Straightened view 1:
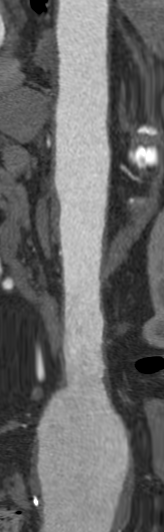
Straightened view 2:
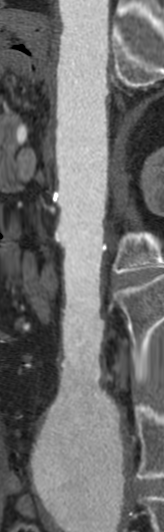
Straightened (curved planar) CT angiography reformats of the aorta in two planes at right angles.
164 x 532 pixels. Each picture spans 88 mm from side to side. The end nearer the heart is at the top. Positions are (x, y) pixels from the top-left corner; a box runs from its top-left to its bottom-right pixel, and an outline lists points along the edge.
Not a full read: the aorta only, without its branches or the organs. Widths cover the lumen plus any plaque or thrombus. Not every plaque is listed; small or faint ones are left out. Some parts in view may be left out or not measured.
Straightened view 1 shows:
Aorta from the descending thoracic part to the abdominal part (50, 0)-(112, 377): not aneurysmal, dissected or narrowed, up to about 30 mm wide on this picture. Non-calcified wall material: outline (53, 37) (56, 39) (58, 52) (58, 68) (56, 70) (58, 93) (56, 99) (53, 99) (51, 94) (55, 87) (50, 72) (53, 65) (51, 61) (54, 53); (56, 5); (104, 347).
Abdominal aorta (29, 363)-(132, 531): aneurysmal dilatation, greatest width here about 54 mm. Non-calcified wall material: outline (34, 436) (38, 440) (36, 472) (43, 501) (43, 514) (41, 516) (37, 506) (40, 502) (34, 496) (33, 486) (30, 482) (29, 468) (32, 464) (31, 455) (34, 450) (32, 437); (105, 382); outline (129, 467) (132, 468) (132, 484) (128, 518) (119, 531) (110, 531). Wall calcification: (35, 500); (35, 502).
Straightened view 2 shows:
Aorta from the descending thoracic part to the abdominal part (49, 0)-(112, 369): not aneurysmal, dissected or narrowed, greatest width here about 30 mm. Non-calcified wall material: (57, 25); (60, 357). Wall calcification: (55, 197); (104, 247).
Abdominal aorta (28, 352)-(134, 531): aneurysmal, up to about 54 mm wide on this picture. Non-calcified wall material: (48, 521); (127, 463).
Conclusion:
Aneurysm of the abdominal aorta. Calcified and non-calcified wall material.